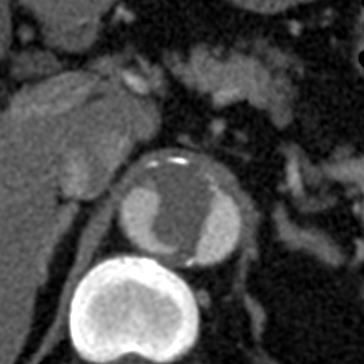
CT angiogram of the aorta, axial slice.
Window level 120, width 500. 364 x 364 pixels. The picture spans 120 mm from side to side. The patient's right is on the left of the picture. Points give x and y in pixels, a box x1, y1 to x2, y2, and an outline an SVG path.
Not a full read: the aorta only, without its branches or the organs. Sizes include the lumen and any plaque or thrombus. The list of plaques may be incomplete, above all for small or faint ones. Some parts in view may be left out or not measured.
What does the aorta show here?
Aorta x1=123 y1=155 x2=239 y2=263: aneurysm with dissection, about 37 mm across. True lumen: (x=222, y=229), on the left posterior side. False lumen: outline M144 191L156 194V212L150 214L148 232L153 237L152 243L162 244L164 251H149L143 247L129 233V224L123 219L124 202L134 193L142 197Z, on the right side, near 190 HU. Non-calcified plaque or thrombus: (x=183, y=203).